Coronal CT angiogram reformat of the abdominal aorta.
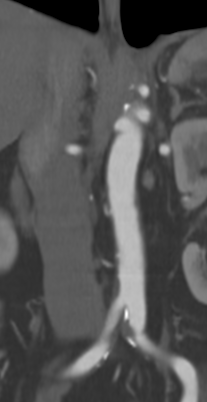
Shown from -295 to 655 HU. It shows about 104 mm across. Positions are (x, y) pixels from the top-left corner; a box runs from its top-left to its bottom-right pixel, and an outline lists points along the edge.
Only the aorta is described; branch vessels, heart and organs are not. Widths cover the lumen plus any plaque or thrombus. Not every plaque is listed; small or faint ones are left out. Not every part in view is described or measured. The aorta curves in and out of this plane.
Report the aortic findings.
Abdominal aorta outline (126, 105) (140, 107) (143, 114) (143, 121) (137, 122) (141, 148) (133, 203) (141, 237) (145, 323) (135, 333) (115, 334) (107, 348) (101, 340) (120, 326) (106, 329) (119, 285) (119, 247) (107, 172) (119, 134) (116, 123): single lumen, without aneurysm or stenosis, greatest width here about 16 mm. Non-calcified plaque or thrombus: (110, 336); (127, 330). Calcified plaque: (126, 314).